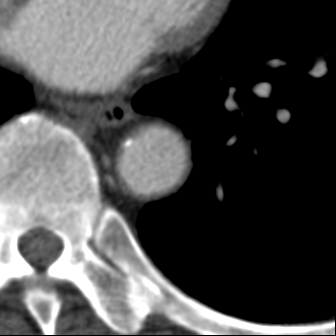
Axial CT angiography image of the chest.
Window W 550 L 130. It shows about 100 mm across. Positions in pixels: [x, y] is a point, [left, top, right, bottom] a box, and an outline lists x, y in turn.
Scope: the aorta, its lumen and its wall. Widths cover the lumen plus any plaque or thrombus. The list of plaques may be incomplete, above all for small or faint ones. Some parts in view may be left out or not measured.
Findings:
Descending aorta outline [148, 129, 166, 129, 180, 143, 182, 169, 164, 189, 134, 191, 120, 172, 120, 157, 125, 143]: no aneurysm, dissection or stenosis, diameter about 19 mm. Wall calcification: [128, 143], along the right anterior wall.
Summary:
No aneurysm, dissection or stenosis here. Atherosclerosis, with aortic wall calcification.